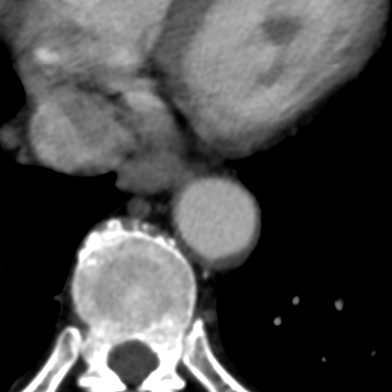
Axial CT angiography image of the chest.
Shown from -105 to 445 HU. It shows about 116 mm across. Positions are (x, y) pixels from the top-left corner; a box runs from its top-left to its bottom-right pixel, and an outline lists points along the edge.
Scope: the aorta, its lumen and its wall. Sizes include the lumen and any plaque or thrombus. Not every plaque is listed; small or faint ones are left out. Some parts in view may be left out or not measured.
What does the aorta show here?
Descending thoracic aorta: (175, 180)-(260, 265)
- finding: not aneurysmal, dissected or narrowed
- size: 27 x 25 mm
- non-calcified wall material: outline (256, 219) (260, 221) (260, 237) (241, 260) (232, 265) (206, 265) (192, 256) (195, 251) (207, 259) (216, 259) (241, 250) (254, 233), along the left posterior wall